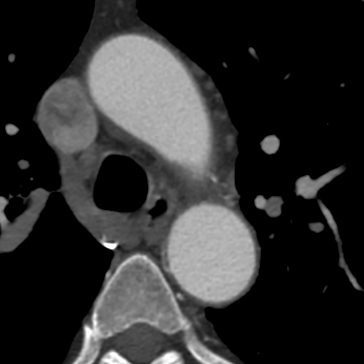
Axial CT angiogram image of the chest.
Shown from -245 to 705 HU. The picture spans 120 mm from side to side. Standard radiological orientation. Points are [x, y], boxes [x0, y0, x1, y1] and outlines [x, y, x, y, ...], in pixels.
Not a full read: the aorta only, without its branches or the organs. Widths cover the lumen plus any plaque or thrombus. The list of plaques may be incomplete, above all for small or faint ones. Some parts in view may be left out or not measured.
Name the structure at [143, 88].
Contrast-filled lumen of the ascending aorta.
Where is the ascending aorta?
Outline [124, 35, 139, 35, 155, 41, 169, 51, 190, 76, 208, 120, 210, 149, 202, 169, 191, 169, 167, 159, 155, 147, 111, 119, 94, 100, 88, 82, 90, 63, 108, 41].
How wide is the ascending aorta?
Cut lengthwise, about 29 mm wide.
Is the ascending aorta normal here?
No aneurysm, dissection or stenosis.
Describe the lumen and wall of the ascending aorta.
Contrast-filled lumen: about 400 HU.
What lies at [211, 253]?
Contrast-filled lumen of the descending aorta.
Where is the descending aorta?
Outline [195, 205, 224, 207, 249, 230, 255, 266, 247, 284, 230, 299, 203, 301, 185, 291, 169, 271, 167, 245, 171, 229, 175, 221].
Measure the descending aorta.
Diameter about 31 mm.
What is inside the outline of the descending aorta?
Contrast-filled lumen: near 410 HU.
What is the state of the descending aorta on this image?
Mildly dilated; no dissection or stenosis.